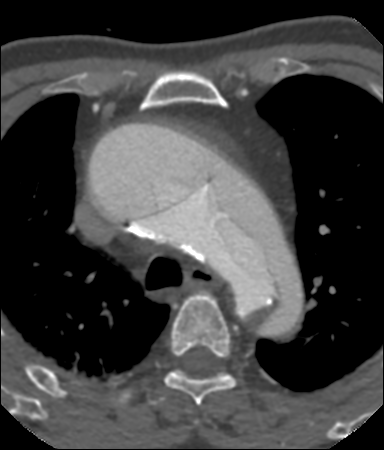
Transverse CT angiogram image through the upper chest.
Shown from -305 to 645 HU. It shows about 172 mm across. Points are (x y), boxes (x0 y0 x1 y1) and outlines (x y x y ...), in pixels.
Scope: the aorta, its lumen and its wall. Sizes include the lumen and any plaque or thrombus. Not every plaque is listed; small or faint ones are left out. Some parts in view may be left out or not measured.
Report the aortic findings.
Aortic arch: outline (123 125 157 125 186 135 241 173 263 195 299 279 300 311 287 330 265 333 266 317 258 309 240 317 230 283 208 264 167 242 124 231 92 202 89 176 92 154 106 134)
- finding: aneurysm with dissection
- size: cut lengthwise, about 49 mm wide
- true lumen: outline (201 191 213 192 219 212 224 216 225 213 230 213 234 217 266 267 272 293 251 312 244 312 242 307 236 309 235 295 230 283 207 263 167 242 139 237 132 228 133 224 156 219 162 210 177 201 194 198), near 380 HU
- false lumen: outline (123 125 186 135 263 195 299 279 300 311 287 330 263 331 281 312 287 269 270 283 224 197 202 189 156 218 133 223 113 221 93 203 90 159 98 142), near 310 HU
- calcified plaque: (241 312); (269 301)